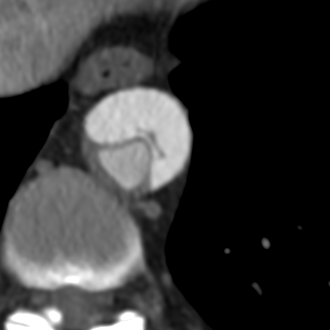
Axial CT angiogram image of the chest.
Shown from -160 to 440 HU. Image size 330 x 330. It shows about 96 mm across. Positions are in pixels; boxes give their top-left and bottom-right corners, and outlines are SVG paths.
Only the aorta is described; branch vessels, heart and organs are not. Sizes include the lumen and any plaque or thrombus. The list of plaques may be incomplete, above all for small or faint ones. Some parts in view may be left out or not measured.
Findings:
Descending aorta outline M125 89H154L166 94L185 115L189 129L187 157L166 183L119 187L103 180L89 164L85 117L106 96Z: dissection, with two lumens, 31 x 29 mm. True lumen: outline M132 142L146 145L153 159V172L145 171L134 187H124L108 173L98 153Z, on the posterior side. False lumen: outline M125 89H154L166 94L185 115L189 129L187 157L166 183H153L154 159L148 142L154 138L152 132L112 142L96 141L87 132L89 115L101 101Z, along the left anterior wall, near 310 HU. Non-calcified wall material: outline M87 137L100 145L97 156L114 183L103 180L89 164L85 153Z, on the right posterior side.
IMPRESSION
Dissection of the descending aorta.